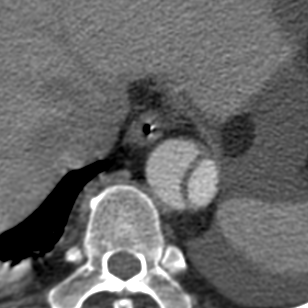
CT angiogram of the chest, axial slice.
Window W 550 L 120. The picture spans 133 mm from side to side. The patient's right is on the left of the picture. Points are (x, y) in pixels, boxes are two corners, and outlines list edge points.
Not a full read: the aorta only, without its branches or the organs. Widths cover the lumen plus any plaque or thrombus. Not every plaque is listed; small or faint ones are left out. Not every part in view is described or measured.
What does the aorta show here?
Descending aorta (147, 140)-(216, 208): dissection, measuring 32 by 27 mm. True lumen: (202, 184), on the left side. False lumen: outline (171, 140) (188, 142) (198, 152) (188, 162) (177, 184) (183, 208) (166, 203) (155, 192) (156, 185) (149, 183) (147, 175) (152, 154), on the right side, near 190 HU.